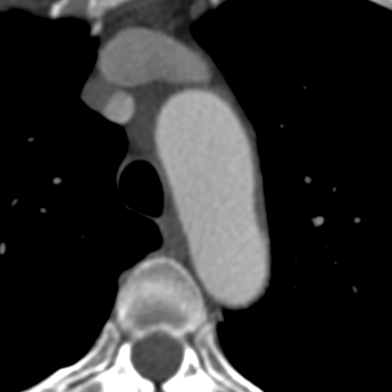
Axial CT angiogram image of the upper chest.
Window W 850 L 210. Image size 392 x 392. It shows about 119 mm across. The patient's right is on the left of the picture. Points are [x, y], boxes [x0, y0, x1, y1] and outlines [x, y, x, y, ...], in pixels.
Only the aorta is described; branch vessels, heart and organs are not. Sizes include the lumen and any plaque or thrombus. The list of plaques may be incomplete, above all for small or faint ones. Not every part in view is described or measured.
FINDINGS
Aortic arch outline [184, 92, 209, 92, 220, 98, 234, 114, 249, 147, 252, 210, 265, 243, 265, 276, 260, 288, 245, 303, 220, 299, 199, 276, 157, 147, 160, 114, 173, 96]: not aneurysm-sized on this cut, with no dissection or stenosis, seen along its length, about 26 mm in width. Contrast-filled lumen: about 350 HU.
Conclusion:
In the parts described, no dissection or stenosis here.